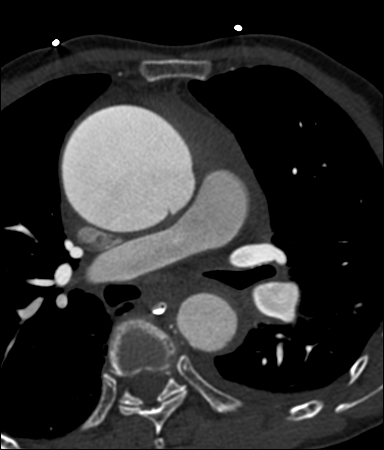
CT angiography of the chest, axial slice.
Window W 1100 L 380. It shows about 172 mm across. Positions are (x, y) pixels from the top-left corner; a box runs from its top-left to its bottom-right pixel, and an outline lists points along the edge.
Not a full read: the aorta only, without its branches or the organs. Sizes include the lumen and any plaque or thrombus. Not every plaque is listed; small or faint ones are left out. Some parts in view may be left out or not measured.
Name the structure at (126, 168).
Contrast-filled lumen of the ascending aorta.
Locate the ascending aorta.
(60, 105)-(195, 233).
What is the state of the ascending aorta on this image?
Aneurysmal dilatation.
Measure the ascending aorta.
Diameter about 59 mm.
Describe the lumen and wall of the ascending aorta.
Contrast-filled lumen: near 620 HU.
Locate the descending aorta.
(174, 293)-(237, 351).
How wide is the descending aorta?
About 28 mm across.
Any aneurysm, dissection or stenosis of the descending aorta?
Not aneurysmal, dissected or narrowed.
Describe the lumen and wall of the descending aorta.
Contrast-filled lumen: about 470 HU.